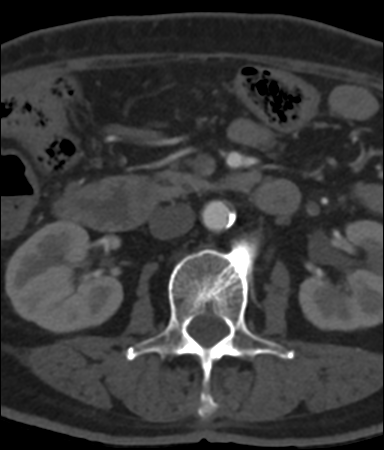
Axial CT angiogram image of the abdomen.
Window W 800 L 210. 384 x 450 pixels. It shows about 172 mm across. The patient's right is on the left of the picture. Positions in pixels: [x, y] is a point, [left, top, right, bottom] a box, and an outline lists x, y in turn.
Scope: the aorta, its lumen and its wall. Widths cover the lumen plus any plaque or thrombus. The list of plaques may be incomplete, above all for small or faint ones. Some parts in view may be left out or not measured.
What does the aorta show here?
Abdominal aorta [204, 201, 234, 227]: not aneurysmal, dissected or narrowed, measuring 14 by 12 mm. Lumen: [215, 215]. Calcified plaque: [232, 218], on the left posterior side.